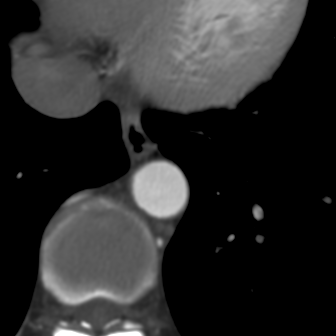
CT angiogram of the chest, axial slice.
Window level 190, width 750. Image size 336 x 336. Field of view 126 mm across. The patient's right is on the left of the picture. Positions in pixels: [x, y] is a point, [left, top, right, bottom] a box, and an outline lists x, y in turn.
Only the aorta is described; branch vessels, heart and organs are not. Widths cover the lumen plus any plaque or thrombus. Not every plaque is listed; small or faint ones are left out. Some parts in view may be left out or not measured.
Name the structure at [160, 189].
Contrast-filled lumen of the descending aorta.
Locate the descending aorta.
Outline [153, 162, 173, 165, 184, 180, 186, 198, 174, 214, 155, 216, 135, 200, 133, 179, 143, 167].
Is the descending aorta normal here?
Single lumen, without aneurysm or stenosis.
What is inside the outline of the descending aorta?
Contrast-filled lumen: near 360 HU.
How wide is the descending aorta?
Measuring 21 by 20 mm.